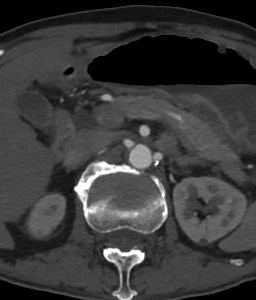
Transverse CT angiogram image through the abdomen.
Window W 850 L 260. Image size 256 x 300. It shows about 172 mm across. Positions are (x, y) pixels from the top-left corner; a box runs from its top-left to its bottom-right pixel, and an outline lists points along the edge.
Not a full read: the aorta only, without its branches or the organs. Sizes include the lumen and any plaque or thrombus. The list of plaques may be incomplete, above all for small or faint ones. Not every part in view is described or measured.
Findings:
Abdominal aorta (128, 146)-(156, 167): single lumen, without aneurysm or stenosis, short axis about 14 mm (oblique cut). Calcified plaque: (156, 163), on the left posterior side.
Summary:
No aneurysm, dissection or stenosis here. Atherosclerosis, with aortic wall calcification.